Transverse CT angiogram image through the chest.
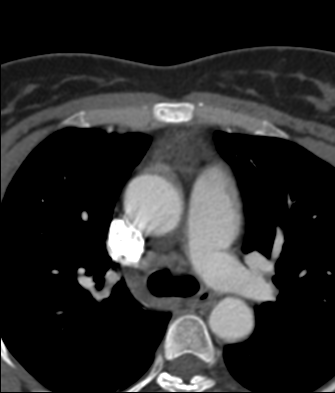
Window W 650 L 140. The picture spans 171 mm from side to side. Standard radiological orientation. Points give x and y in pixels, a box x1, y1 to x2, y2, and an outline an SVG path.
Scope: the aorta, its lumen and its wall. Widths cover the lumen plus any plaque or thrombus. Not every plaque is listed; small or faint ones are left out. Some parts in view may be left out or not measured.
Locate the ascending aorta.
Outline M140 176L161 177L177 191L181 202V211L176 225L170 230L163 233H143L128 217L124 207L126 191L128 185Z.
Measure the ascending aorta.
Diameter about 30 mm.
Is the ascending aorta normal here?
No aneurysm, dissection or stenosis.
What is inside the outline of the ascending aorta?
Patent lumen: near 280 HU.
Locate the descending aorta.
Outline M227 297L239 299L249 309L252 316L251 329L233 340L220 337L210 325L212 311L220 301Z.
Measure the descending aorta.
22 x 21 mm.
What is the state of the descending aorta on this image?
Unremarkable.
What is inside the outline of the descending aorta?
Patent lumen: near 270 HU.